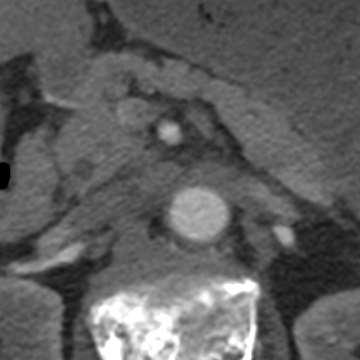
CT angiogram of the abdomen, axial slice.
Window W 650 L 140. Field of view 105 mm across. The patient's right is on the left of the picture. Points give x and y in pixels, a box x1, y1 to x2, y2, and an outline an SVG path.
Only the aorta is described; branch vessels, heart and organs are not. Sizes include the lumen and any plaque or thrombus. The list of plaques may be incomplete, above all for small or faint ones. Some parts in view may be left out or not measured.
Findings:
Abdominal aorta x1=172 y1=188 x2=228 y2=240: no aneurysm, dissection or stenosis, 18 x 15 mm. Patent lumen: about 240 HU.
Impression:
No aneurysm, dissection or stenosis here.